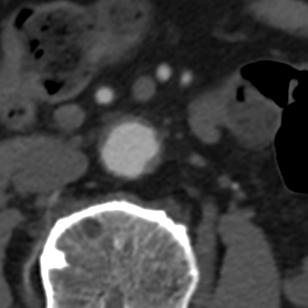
CT angiography of the abdomen, axial slice.
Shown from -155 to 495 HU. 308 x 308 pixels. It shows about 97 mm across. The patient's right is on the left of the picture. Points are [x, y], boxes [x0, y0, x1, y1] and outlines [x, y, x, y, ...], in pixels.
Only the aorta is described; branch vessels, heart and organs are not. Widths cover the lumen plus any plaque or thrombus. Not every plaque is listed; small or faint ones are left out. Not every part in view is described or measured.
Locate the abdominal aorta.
[103, 123, 154, 175].
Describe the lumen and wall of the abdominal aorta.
Patent lumen: about 250 HU.
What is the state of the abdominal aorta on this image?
Not aneurysmal, dissected or narrowed.
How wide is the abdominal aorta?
17 x 15 mm.